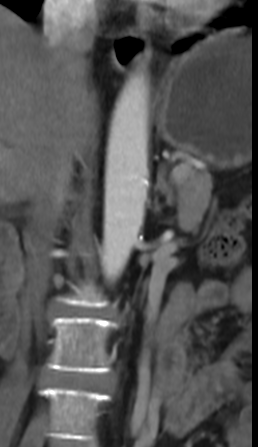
Coronal CT angiography reformat of the abdominal aorta.
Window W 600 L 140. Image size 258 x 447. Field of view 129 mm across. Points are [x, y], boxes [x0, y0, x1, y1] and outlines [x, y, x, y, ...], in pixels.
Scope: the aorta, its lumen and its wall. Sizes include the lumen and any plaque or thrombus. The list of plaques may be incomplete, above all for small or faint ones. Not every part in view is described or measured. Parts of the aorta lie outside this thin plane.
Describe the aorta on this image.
Aorta from the diaphragm to the abdominal part: [102, 77, 149, 276]
- finding: no aneurysm, dissection or stenosis
- size: greatest width here about 21 mm
- wall calcification: [141, 237]